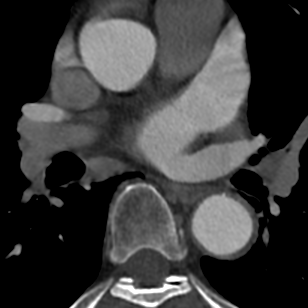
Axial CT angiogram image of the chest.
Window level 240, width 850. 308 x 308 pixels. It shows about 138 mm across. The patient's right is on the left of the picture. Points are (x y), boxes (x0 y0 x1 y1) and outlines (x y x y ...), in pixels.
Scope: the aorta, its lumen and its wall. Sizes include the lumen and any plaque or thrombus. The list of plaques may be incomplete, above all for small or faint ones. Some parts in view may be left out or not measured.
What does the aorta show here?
Proximal ascending aorta outline (107 19 124 19 139 23 154 37 154 57 150 67 142 78 127 90 112 90 105 87 83 64 80 53 82 29 88 22): no aneurysm, dissection or stenosis, about 33 mm across. Lumen: about 350 HU.
Descending thoracic aorta outline (211 195 225 195 237 201 251 219 248 240 232 253 212 253 194 236 194 212 199 204): single lumen, without aneurysm or stenosis, diameter about 26 mm.